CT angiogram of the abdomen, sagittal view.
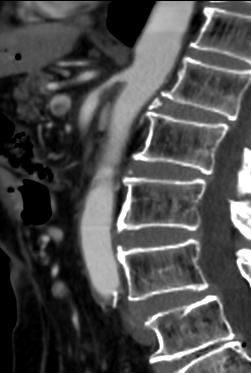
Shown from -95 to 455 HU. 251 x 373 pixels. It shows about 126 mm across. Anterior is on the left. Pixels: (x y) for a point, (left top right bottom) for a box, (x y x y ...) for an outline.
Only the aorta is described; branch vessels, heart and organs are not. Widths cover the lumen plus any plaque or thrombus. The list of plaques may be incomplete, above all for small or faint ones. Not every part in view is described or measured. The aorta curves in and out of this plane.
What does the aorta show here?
Aorta from the descending thoracic part to the abdominal part outline (158 1 194 1 184 46 165 81 134 116 132 134 119 161 111 225 121 299 116 307 102 307 76 224 102 143 109 141 112 108 123 88 122 78 134 62 135 46): not aneurysmal, dissected or narrowed, up to about 21 mm wide on this picture. Non-calcified plaque or thrombus: (103 151); (108 303). Calcified plaque: (115 293).